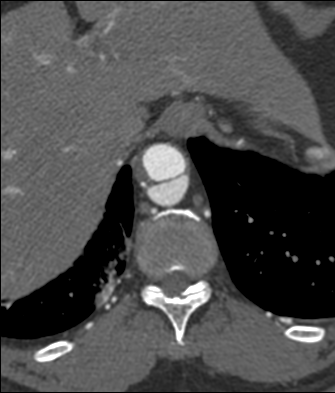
Axial CT angiography image of the chest.
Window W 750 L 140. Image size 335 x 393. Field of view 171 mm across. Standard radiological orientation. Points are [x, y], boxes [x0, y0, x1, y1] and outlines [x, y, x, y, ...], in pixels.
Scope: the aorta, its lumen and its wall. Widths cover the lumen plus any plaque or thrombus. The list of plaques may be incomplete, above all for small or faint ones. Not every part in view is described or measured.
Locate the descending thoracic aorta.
[132, 144, 188, 206].
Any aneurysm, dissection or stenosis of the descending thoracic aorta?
Dissection, with two lumens.
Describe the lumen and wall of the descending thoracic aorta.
True lumen: outline [183, 177, 188, 178, 188, 186, 182, 197, 171, 206, 159, 205, 148, 193, 147, 187, 149, 186, 159, 183, 169, 185], along the posterior wall, about 330 HU. False lumen: [164, 163], on the anterior side, about 400 HU. Non-calcified plaque or thrombus: [139, 173], on the right side, about 30 HU.
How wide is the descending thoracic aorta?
Measuring 32 by 27 mm.